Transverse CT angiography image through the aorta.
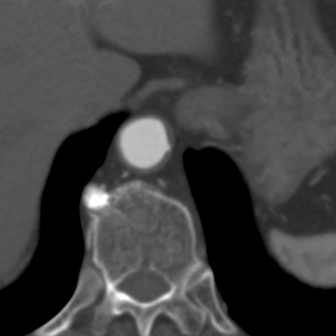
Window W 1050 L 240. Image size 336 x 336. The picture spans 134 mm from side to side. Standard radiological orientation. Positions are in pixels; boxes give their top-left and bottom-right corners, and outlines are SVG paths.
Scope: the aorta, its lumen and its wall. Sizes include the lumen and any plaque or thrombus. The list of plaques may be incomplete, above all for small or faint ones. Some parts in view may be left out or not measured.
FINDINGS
Aorta x1=119 y1=117 x2=173 y2=172: not aneurysmal, dissected or narrowed, 22 x 22 mm. Non-calcified plaque or thrombus: (x=159, y=165), on the left posterior side; (x=169, y=131), on the left anterior side.
Impression:
No aneurysm, dissection or stenosis here. Atherosclerosis, with non-calcified plaque or thrombus.